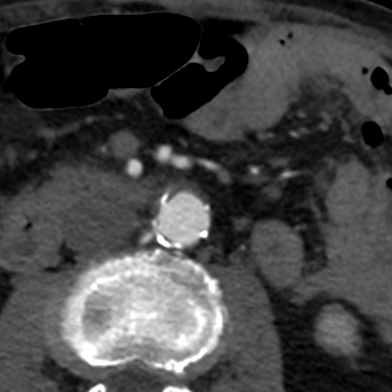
CT angiogram of the abdomen, axial slice.
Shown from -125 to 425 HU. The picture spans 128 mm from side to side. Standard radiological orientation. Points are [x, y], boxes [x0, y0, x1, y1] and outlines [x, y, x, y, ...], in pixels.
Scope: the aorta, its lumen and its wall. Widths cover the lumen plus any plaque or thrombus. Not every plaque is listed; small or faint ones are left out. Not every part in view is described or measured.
Findings:
Abdominal aorta [153, 184, 207, 248]: not aneurysmal, dissected or narrowed, 22 x 18 mm. Patent lumen: outline [178, 194, 191, 194, 207, 212, 207, 225, 199, 229, 195, 240, 185, 245, 154, 230, 161, 210]. Non-calcified wall material: [193, 190], on the left anterior side, about 30 HU. Calcified plaque: [160, 239], along the right posterior wall; [164, 198], along the right anterior wall; [204, 234], along the left posterior wall.
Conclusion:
No aneurysm, dissection or stenosis here. Atherosclerosis, with calcified and non-calcified wall material.